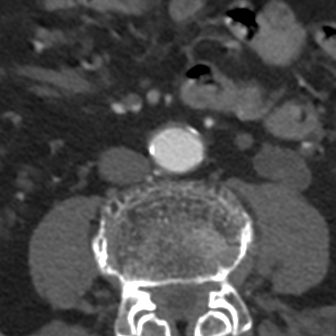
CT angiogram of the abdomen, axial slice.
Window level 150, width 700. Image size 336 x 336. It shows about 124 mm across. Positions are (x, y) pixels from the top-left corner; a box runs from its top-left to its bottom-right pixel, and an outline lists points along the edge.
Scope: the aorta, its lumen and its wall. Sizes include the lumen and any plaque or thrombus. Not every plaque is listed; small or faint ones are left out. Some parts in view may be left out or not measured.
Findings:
Abdominal aorta (150, 131)-(200, 170): single lumen, without aneurysm or stenosis, short axis about 15 mm (oblique cut). Patent lumen: about 320 HU. Wall calcification: (152, 150), along the right wall.
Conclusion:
No aneurysm, dissection or stenosis here. Atherosclerosis, with calcified plaque.